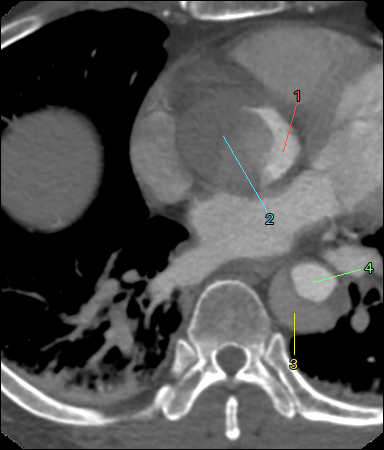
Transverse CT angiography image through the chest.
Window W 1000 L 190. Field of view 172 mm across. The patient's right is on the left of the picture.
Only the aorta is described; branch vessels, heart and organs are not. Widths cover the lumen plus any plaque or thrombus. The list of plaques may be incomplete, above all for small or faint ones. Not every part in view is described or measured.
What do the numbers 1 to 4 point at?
1. True lumen of the ascending aorta.
2. False lumen of the ascending aorta.
3. False lumen of the descending thoracic aorta.
4. True lumen of the descending thoracic aorta.
Dissection of the ascending aorta and descending thoracic aorta. The ascending aorta is involved: Stanford type A.